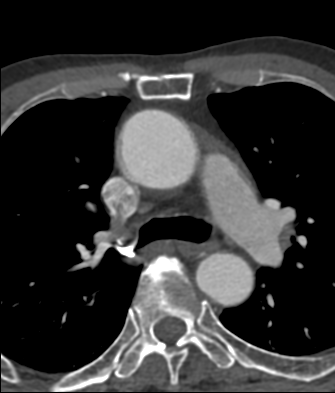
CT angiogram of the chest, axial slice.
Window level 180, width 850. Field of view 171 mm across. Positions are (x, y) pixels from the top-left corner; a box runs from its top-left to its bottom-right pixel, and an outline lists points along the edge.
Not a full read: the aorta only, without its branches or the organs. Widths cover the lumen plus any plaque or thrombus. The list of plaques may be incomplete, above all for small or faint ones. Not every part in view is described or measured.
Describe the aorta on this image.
[{"segment": "ascending aorta", "location": "(121, 110)-(197, 188)", "finding": "wider than usual", "size": "diameter about 40 mm", "patent lumen": "near 350 HU"},
{"segment": "descending aorta", "location": "(197, 254)-(252, 304)", "finding": "no aneurysm, dissection or stenosis", "size": "measuring 29 by 26 mm"}]